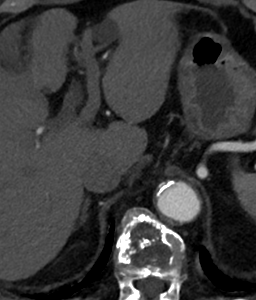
CT angiography of the aorta, axial slice.
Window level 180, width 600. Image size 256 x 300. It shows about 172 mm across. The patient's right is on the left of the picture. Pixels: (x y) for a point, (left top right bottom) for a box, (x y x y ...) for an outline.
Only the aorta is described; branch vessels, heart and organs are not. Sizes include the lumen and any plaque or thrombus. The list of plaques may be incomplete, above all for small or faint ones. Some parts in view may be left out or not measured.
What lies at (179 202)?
Lumen of the aorta.
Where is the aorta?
(157 181 198 222).
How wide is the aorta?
About 28 mm across.
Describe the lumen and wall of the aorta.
Lumen: near 290 HU. Calcified plaque: (169 183), along the right anterior wall.
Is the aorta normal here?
Not aneurysmal, dissected or narrowed.